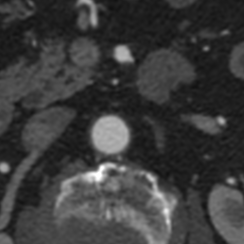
Transverse CT angiography image through the abdomen.
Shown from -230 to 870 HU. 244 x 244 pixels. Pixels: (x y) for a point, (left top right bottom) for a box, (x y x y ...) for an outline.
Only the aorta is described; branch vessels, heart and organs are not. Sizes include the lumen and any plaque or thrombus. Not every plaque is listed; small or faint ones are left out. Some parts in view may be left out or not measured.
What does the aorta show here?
[{"segment": "abdominal aorta", "location": "(93 117 126 150)", "finding": "single lumen, without aneurysm or stenosis"}]